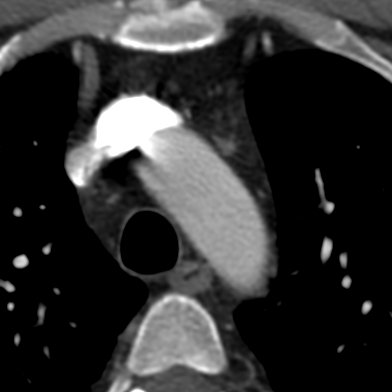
Transverse CT angiogram image through the upper chest.
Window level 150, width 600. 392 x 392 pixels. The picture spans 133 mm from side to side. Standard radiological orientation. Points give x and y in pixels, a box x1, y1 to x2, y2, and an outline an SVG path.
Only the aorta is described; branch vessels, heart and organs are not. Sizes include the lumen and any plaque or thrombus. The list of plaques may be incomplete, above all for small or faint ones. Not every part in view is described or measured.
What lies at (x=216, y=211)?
Patent lumen of the aortic arch.
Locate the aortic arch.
Outline M171 131H185L199 139L231 171L251 199L262 226L264 253L258 275L250 283L229 279L212 263L184 229L171 209V202L147 184V171L161 157Z.
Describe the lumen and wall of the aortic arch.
Patent lumen: near 230 HU.
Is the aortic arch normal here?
Normal.
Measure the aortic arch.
Seen along its length, about 24 mm in width.